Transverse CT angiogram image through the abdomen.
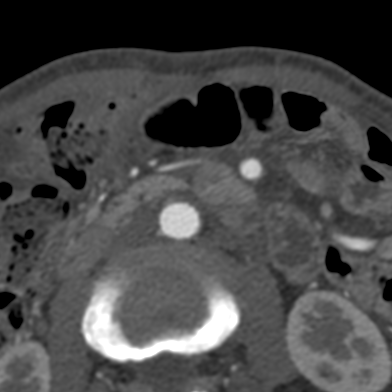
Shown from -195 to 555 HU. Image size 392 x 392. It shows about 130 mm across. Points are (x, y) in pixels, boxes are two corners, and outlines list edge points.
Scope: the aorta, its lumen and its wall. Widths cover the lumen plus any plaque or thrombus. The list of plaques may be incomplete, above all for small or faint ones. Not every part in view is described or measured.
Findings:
Abdominal aorta (161, 203)-(198, 237): not aneurysmal, dissected or narrowed, about 12 mm across.
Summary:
No aneurysm, dissection or stenosis here.